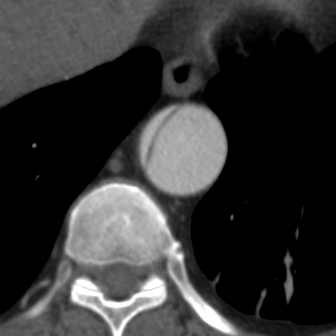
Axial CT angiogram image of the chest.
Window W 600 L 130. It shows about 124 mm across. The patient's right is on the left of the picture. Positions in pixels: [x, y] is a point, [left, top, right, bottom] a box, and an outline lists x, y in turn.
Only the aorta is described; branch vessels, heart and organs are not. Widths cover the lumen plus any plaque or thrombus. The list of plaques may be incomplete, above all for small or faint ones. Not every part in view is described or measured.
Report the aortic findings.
Descending thoracic aorta outline [182, 108, 206, 111, 217, 122, 225, 145, 223, 161, 214, 177, 194, 192, 164, 190, 151, 179, 142, 163, 142, 137, 148, 126, 163, 111]: dissection, 32 x 31 mm. True lumen: outline [166, 110, 168, 114, 143, 153, 144, 132], on the right anterior side, near 230 HU. False lumen: [188, 152], about 230 HU.